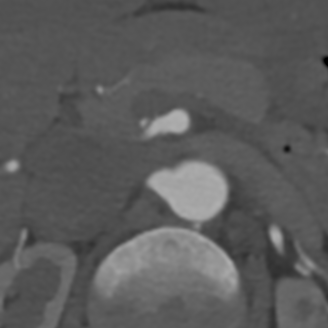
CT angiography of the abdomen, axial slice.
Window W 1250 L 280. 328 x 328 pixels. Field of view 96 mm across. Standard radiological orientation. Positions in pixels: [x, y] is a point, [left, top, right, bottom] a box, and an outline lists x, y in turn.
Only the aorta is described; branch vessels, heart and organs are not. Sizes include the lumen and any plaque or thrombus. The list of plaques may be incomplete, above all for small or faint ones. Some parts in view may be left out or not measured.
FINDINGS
Abdominal aorta outline [189, 164, 209, 167, 223, 183, 223, 200, 210, 216, 183, 216, 160, 193, 162, 179]: not aneurysmal, dissected or narrowed, 18 x 15 mm. Contrast-filled lumen: near 460 HU.
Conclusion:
No aneurysm, dissection or stenosis here.